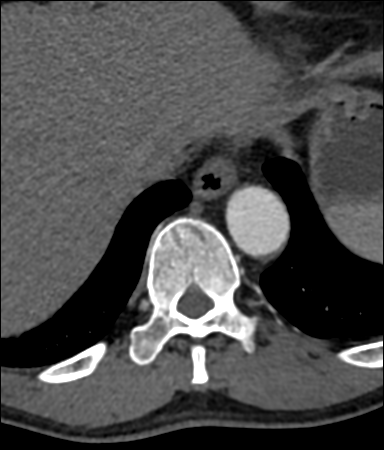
CT angiogram of the aorta, axial slice.
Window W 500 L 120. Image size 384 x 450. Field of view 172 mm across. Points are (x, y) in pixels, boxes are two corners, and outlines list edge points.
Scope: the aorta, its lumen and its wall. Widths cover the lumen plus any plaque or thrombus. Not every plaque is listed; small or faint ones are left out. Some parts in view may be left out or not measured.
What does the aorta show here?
Aorta (228, 188)-(287, 254): not aneurysmal, dissected or narrowed, 30 x 26 mm. Contrast-filled lumen: about 220 HU.